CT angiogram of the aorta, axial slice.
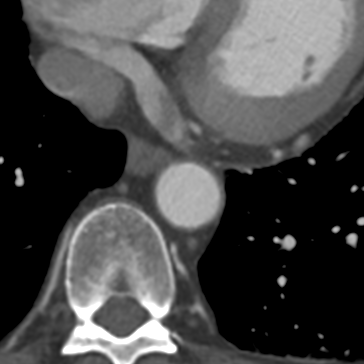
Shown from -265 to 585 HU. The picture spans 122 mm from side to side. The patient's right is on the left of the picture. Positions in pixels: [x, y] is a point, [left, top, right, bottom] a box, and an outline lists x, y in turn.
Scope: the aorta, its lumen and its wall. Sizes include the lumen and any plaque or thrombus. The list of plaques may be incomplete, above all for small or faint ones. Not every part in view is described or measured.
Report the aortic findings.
Aorta outline [179, 165, 203, 169, 218, 190, 214, 211, 197, 224, 173, 222, 159, 204, 159, 183, 163, 175]: single lumen, without aneurysm or stenosis, diameter about 20 mm.